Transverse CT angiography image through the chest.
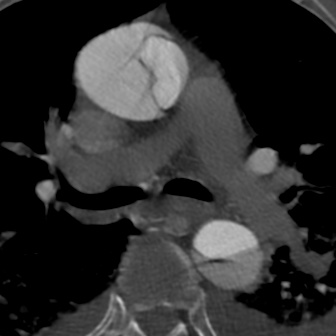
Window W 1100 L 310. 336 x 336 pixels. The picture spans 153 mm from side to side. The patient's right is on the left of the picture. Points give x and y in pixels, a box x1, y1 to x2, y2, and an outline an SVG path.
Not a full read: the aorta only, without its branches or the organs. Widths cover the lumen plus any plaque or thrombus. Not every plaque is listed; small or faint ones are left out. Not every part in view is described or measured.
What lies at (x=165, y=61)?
True lumen of the ascending aorta.
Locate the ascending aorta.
Outline M135 23L151 24L165 32L183 53L187 66V75L176 100L159 115L148 119L125 118L104 109L85 92L76 76L79 54L91 41L112 29Z.
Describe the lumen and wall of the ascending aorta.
True lumen: (x=165, y=61), on the left side, near 490 HU. False lumen: outline M138 23L148 24V27L142 39L140 50L142 57L137 60L140 67L148 72L149 88L160 112L159 115L148 119L125 118L104 109L85 92L76 76L79 54L91 41L112 29Z, on the right side, about 420 HU.
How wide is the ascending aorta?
Measuring 50 by 43 mm.
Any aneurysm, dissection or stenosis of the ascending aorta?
Dissection.
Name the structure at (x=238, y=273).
False lumen of the descending thoracic aorta.
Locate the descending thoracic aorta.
Outline M210 221H230L242 225L257 239V248L260 252L258 274L245 287H221L197 271L194 237L199 229Z.
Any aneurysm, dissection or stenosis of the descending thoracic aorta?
Dissection.
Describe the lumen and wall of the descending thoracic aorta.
True lumen: outline M210 221H230L249 229L257 239L255 250L258 256H252L251 252L250 256L208 258L207 261H203V256L194 247V237L199 229Z, on the anterior side, near 530 HU. False lumen: (x=238, y=273), on the posterior side, near 250 HU.
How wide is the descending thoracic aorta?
33 x 29 mm.
The ascending aorta is involved: Stanford type A.